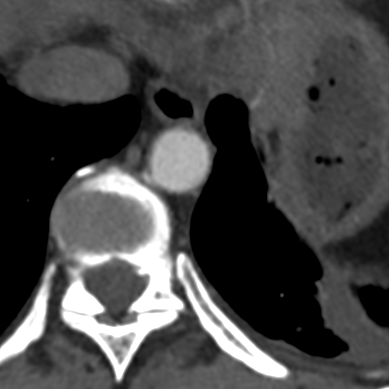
CT angiogram of the chest, axial slice.
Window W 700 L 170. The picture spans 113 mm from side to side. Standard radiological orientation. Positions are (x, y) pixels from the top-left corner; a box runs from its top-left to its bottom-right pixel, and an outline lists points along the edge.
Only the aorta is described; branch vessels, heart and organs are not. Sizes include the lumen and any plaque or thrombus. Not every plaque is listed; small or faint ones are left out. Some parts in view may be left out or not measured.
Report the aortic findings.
Descending aorta (154, 131)-(206, 188): normal, 17 x 15 mm. Contrast-filled lumen: near 300 HU.